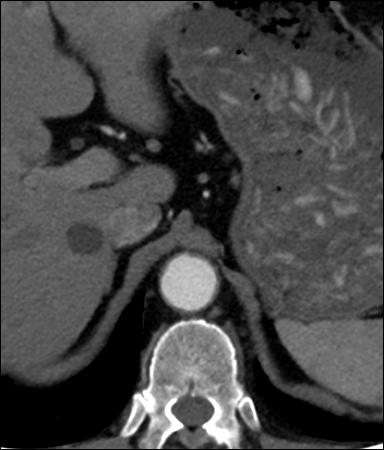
Transverse CT angiogram image through the aorta.
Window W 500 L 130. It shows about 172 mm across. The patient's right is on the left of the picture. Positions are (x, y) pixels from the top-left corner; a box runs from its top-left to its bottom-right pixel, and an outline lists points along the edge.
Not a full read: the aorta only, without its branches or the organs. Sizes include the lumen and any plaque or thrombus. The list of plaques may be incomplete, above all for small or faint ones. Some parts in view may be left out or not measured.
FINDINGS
Aorta outline (179, 255) (200, 258) (206, 261) (215, 273) (215, 290) (199, 309) (175, 306) (162, 293) (161, 268): not aneurysmal, dissected or narrowed, measuring 26 by 24 mm. Patent lumen: about 250 HU.
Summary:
No aneurysm, dissection or stenosis here.